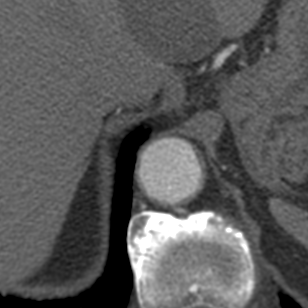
Transverse CT angiogram image through the aorta.
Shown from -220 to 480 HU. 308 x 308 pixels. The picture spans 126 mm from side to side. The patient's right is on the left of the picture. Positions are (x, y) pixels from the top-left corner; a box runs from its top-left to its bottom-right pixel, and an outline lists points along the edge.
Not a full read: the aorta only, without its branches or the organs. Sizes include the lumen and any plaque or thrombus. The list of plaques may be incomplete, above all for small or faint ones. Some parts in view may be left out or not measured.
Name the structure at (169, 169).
Patent lumen of the aorta.
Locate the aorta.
(140, 138)-(200, 201).
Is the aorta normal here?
Not aneurysmal, dissected or narrowed.
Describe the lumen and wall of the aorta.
Patent lumen: near 230 HU.
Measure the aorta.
Measuring 26 by 25 mm.